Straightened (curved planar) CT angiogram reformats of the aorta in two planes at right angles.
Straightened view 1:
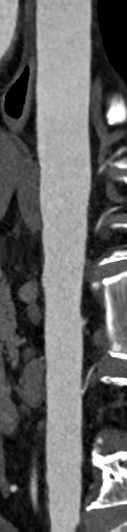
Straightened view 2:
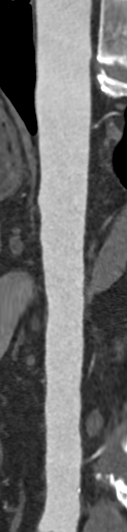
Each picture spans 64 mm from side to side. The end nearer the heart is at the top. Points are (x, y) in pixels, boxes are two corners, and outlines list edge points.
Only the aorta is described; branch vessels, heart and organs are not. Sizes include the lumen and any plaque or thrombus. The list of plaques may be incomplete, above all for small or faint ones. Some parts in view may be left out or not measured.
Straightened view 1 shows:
Aorta from the descending thoracic part to the abdominal part outline (38, 0) (89, 0) (86, 119) (89, 189) (78, 304) (82, 323) (80, 486) (78, 521) (73, 531) (52, 531) (50, 509) (44, 494) (48, 484) (49, 407) (45, 336) (47, 298) (43, 284) (46, 253) (37, 122): single lumen, without aneurysm or stenosis, greatest width here about 26 mm.
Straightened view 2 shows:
Aorta from the descending thoracic part to the abdominal part outline (37, 0) (89, 0) (89, 123) (81, 247) (82, 345) (77, 424) (80, 508) (75, 531) (48, 531) (40, 525) (48, 494) (48, 377) (45, 362) (49, 308) (41, 240) (42, 213) (38, 202) (42, 175) (36, 105): not aneurysmal, dissected or narrowed, greatest width here about 27 mm.
Conclusion:
No aneurysm, dissection or stenosis here.